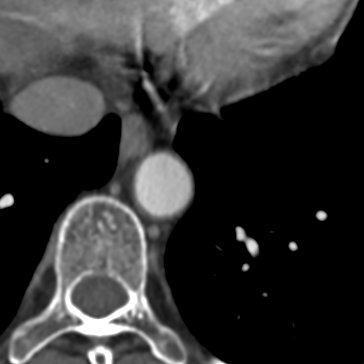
Transverse CT angiography image through the chest.
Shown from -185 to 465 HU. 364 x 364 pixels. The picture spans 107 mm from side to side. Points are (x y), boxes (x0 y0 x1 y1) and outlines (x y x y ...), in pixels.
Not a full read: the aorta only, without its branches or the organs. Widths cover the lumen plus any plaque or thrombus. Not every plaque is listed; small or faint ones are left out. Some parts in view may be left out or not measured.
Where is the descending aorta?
(134 154 190 214).
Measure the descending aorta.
Measuring 18 by 17 mm.
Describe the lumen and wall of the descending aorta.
Lumen: near 280 HU.
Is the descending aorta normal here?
Unremarkable.